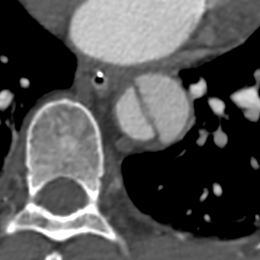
CT angiogram of the chest, axial slice.
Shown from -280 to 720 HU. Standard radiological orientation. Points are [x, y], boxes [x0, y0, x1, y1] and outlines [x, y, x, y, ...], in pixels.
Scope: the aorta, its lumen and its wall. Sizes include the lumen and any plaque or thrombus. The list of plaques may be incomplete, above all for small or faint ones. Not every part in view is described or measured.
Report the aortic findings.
Descending aorta outline [154, 73, 175, 80, 187, 99, 185, 125, 173, 139, 159, 144, 133, 141, 122, 134, 117, 116, 117, 101, 135, 79]: dissected, with a true and a false lumen. True lumen: outline [129, 87, 139, 99, 139, 107, 145, 107, 148, 113, 146, 118, 154, 133, 148, 139, 133, 139, 119, 125, 117, 101], along the right wall. False lumen: outline [154, 73, 175, 80, 187, 99, 185, 125, 169, 141, 161, 139, 142, 99, 140, 85, 135, 83, 136, 78], on the left anterior side, about 360 HU. Non-calcified wall material: [156, 140], on the posterior side.